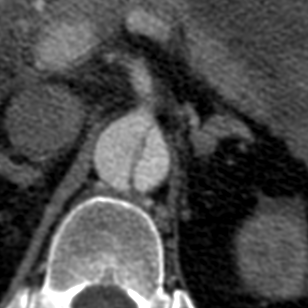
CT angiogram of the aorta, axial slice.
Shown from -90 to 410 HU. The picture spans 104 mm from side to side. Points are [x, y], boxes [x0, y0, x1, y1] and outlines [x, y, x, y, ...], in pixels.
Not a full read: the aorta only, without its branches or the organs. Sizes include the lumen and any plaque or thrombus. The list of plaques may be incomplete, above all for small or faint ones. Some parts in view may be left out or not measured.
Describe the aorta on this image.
Aorta [94, 110, 168, 192]: dissection, with two lumens, diameter about 26 mm. True lumen: outline [153, 126, 158, 128, 166, 144, 168, 170, 156, 184, 147, 190, 138, 190, 134, 186, 135, 170, 151, 139], on the left posterior side, about 250 HU. False lumen: [115, 149], along the right wall, near 230 HU.